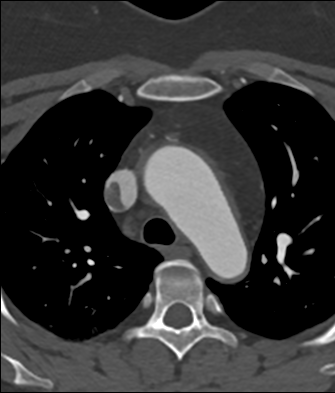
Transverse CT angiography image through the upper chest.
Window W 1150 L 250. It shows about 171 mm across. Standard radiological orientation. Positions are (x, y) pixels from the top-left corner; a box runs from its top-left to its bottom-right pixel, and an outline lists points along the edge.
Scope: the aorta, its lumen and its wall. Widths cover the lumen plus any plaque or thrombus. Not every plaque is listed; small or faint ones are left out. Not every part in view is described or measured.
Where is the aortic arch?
Outline (164, 147) (185, 148) (198, 156) (211, 170) (235, 220) (247, 252) (244, 269) (239, 274) (233, 277) (222, 277) (215, 273) (198, 248) (147, 190) (144, 184) (145, 167) (152, 155).
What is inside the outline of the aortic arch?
Patent lumen: about 440 HU.
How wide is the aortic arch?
Seen along its length, about 31 mm in width.
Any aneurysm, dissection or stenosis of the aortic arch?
Normal.